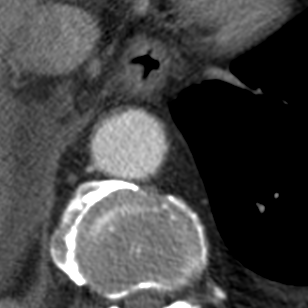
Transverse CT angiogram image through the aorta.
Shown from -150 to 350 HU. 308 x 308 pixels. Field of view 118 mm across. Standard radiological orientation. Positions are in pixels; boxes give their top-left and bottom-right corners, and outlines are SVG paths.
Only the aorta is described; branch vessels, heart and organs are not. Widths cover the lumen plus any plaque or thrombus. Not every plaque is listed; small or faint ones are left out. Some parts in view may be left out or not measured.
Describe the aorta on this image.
Aorta x1=93 y1=111 x2=165 y2=178: single lumen, without aneurysm or stenosis, 28 x 26 mm.